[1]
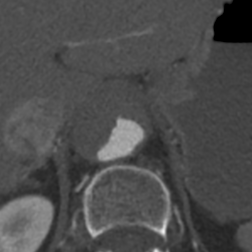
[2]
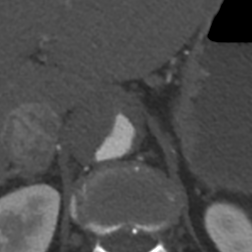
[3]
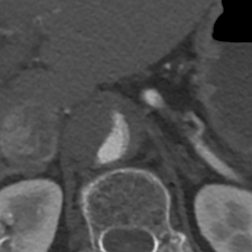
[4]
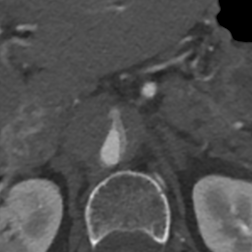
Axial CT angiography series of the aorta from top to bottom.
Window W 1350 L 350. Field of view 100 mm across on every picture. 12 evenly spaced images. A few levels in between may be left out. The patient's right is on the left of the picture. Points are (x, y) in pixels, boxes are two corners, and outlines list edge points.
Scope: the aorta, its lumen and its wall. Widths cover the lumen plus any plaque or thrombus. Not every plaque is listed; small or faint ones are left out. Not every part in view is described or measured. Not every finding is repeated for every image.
Image 4. Aorta outline (90, 102) (118, 102) (137, 112) (139, 142) (128, 158) (112, 166) (102, 166) (95, 160) (81, 160) (69, 151) (67, 130) (79, 110): dissection, measuring 30 by 26 mm. True lumen: (113, 148), on the left posterior side. False lumen: (86, 134), around most of the circumference, near 80 HU.
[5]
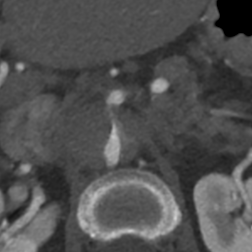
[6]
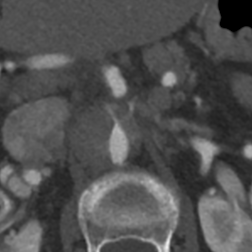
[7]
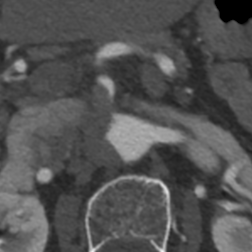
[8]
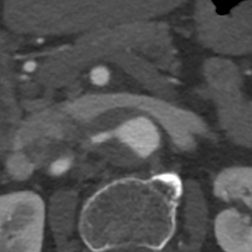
Image 5. Abdominal aorta outline (113, 90) (123, 93) (123, 102) (139, 123) (139, 144) (125, 161) (116, 165) (84, 163) (69, 148) (67, 127) (70, 119) (81, 108) (102, 102): dissected, with a true and a false lumen, diameter about 29 mm. True lumen: (112, 149), on the left posterior side; (116, 96), on the anterior side. False lumen: (87, 134), near 80 HU.
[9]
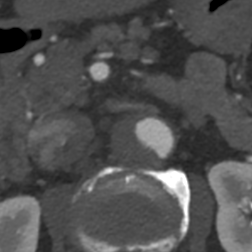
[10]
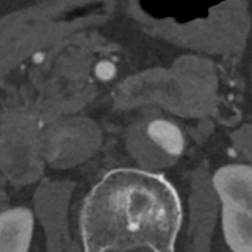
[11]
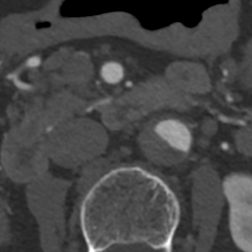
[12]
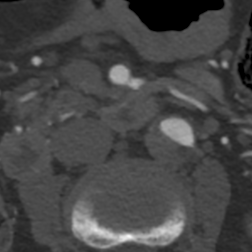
Image 11. Abdominal aorta outline (162, 120) (179, 120) (191, 136) (189, 148) (170, 165) (160, 165) (150, 160) (140, 148) (143, 130): dissection, with two lumens, measuring 21 by 18 mm. True lumen: (175, 133), on the left anterior side. False lumen: (156, 149), on the right posterior side, about 80 HU.
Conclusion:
Dissection of the aorta, seen from images 1 to 12, widest on image 5 (short axis about 27 mm).